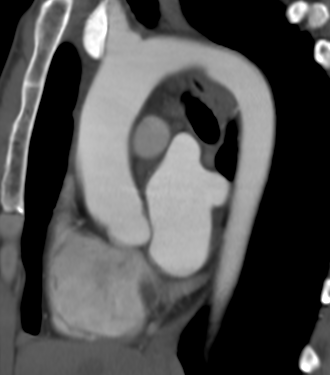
Oblique sagittal (candy-cane) CT angiography reformat of the thoracic aorta.
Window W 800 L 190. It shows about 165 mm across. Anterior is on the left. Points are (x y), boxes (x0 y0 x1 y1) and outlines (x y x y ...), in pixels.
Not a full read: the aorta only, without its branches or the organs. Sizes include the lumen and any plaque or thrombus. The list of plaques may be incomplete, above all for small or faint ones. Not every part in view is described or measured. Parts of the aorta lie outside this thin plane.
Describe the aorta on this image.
Aorta from the ascending part to the descending thoracic part outline (123 13 142 40 172 37 232 52 266 84 271 150 240 263 222 301 217 281 240 166 242 117 233 93 203 66 165 74 130 123 126 166 142 203 140 214 94 214 87 204 78 156 82 110 102 63 108 22): unremarkable, up to about 29 mm wide on this picture.